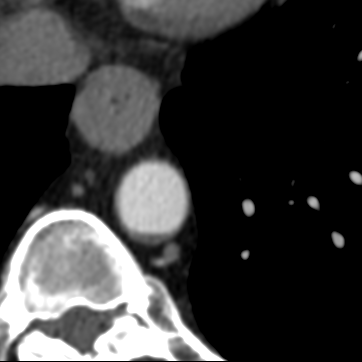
Transverse CT angiogram image through the chest.
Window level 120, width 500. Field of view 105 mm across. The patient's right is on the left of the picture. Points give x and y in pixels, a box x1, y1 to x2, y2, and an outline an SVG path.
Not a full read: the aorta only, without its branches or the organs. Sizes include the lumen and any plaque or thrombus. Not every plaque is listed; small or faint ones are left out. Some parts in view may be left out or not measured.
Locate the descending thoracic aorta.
x1=117 y1=162 x2=185 y2=232.
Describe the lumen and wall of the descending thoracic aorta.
Lumen: about 260 HU.
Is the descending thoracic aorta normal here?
No aneurysm, dissection or stenosis.
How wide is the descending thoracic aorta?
21 x 20 mm.